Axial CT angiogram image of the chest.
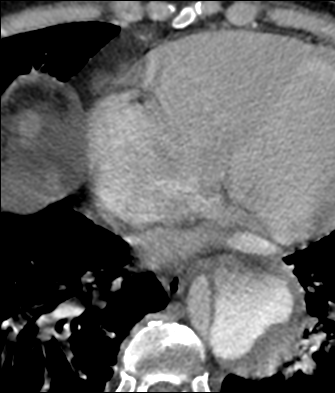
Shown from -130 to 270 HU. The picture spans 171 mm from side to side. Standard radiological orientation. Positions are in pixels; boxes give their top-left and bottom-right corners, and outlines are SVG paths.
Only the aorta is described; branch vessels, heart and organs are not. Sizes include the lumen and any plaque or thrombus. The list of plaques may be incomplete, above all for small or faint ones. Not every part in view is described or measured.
FINDINGS
Descending aorta x1=189 y1=259 x2=300 y2=366: aneurysm with dissection, short axis about 51 mm (oblique cut). True lumen: (x=199, y=306), along the right wall, near 120 HU. False lumen: outline M223 270L226 271L222 275L226 282L228 274L257 280L265 275L275 276L287 283L292 295L289 318L284 323L271 324L253 339L247 351L233 358L218 357L204 339L208 326L214 321V296L219 292L215 278Z, about 200 HU. Non-calcified plaque or thrombus: (x=233, y=266), on the right anterior side, near 40 HU.
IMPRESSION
Aneurysm with dissection of the descending aorta.